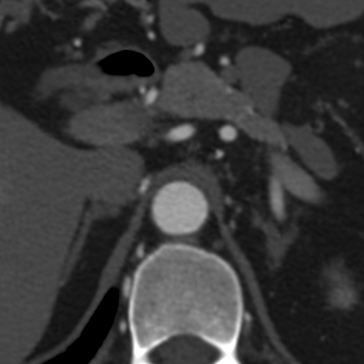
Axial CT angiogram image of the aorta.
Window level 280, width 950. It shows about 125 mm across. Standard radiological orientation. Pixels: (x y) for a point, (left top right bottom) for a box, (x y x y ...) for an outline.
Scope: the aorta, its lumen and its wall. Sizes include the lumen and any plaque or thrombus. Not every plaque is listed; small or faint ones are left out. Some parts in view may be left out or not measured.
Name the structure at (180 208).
Patent lumen of the aorta.
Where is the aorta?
(154 182 208 233).
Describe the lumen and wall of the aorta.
Patent lumen: about 400 HU.
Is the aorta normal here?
No aneurysm, dissection or stenosis.
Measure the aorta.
About 18 mm across.